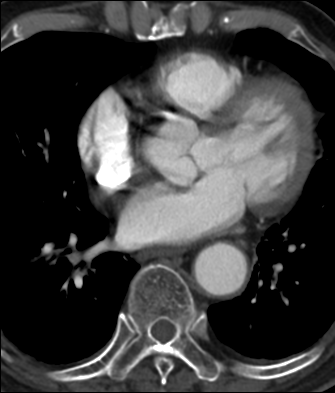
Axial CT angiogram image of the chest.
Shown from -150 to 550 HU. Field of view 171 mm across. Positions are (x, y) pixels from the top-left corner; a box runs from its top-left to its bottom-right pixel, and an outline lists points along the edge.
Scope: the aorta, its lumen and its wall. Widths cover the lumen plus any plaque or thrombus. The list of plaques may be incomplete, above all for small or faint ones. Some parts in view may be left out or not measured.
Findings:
Descending aorta (197, 244)-(244, 292): not aneurysmal, dissected or narrowed, diameter about 25 mm.
Impression:
No aneurysm, dissection or stenosis here.